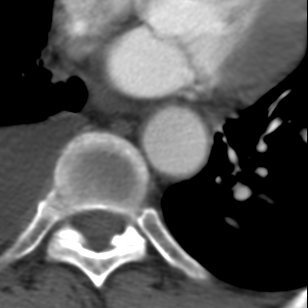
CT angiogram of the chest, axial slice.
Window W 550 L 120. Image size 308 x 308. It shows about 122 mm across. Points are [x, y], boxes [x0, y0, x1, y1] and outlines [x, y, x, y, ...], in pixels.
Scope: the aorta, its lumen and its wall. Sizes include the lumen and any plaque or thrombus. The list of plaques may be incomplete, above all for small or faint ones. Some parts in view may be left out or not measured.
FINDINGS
Descending aorta [144, 106, 207, 174]: no aneurysm, dissection or stenosis, measuring 28 by 25 mm. Lumen: near 220 HU.
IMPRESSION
No aneurysm, dissection or stenosis here.